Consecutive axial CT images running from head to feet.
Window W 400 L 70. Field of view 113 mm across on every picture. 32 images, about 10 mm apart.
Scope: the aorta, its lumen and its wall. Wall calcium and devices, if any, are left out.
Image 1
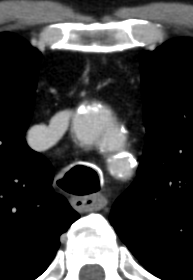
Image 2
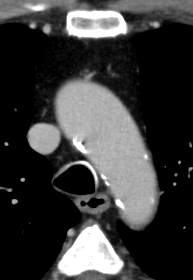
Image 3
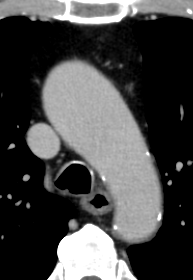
Images 1-3 pass through the aortic arch.
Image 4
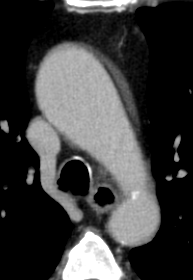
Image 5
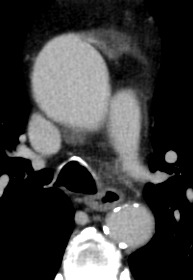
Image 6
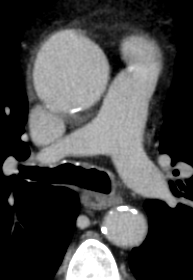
Images 4 to 6: ascending aorta, aortic arch and descending aorta.
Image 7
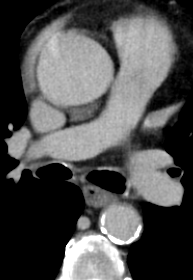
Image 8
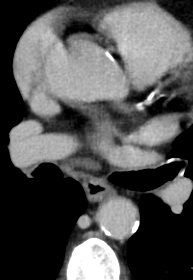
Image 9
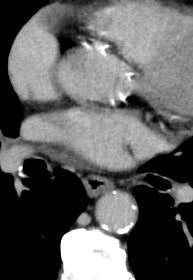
Images 7-9 pass through the ascending aorta and descending aorta.
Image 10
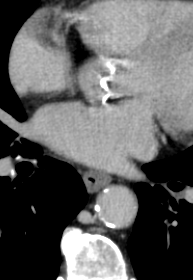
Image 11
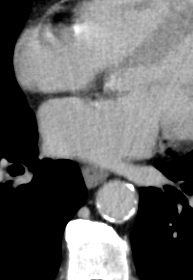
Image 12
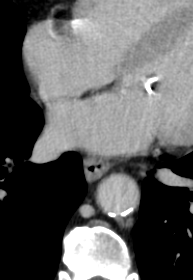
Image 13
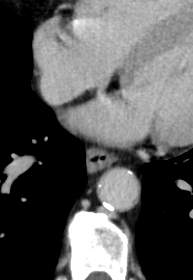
Images 10 to 13: proximal ascending aorta and descending aorta.
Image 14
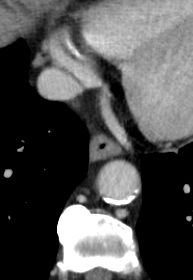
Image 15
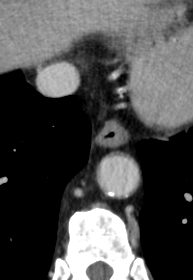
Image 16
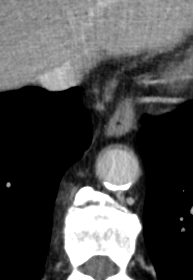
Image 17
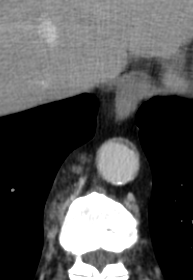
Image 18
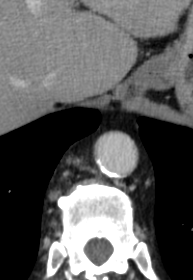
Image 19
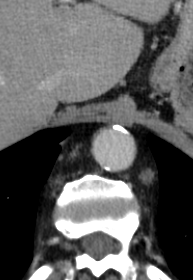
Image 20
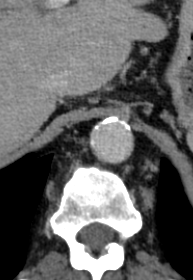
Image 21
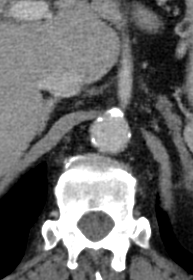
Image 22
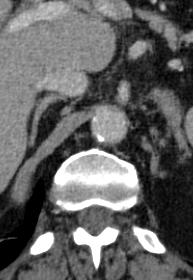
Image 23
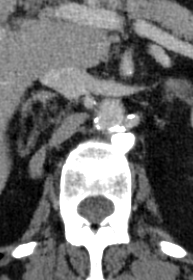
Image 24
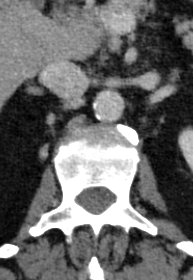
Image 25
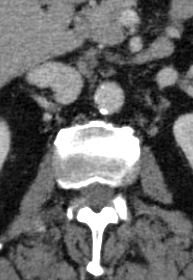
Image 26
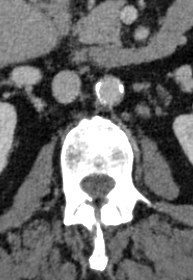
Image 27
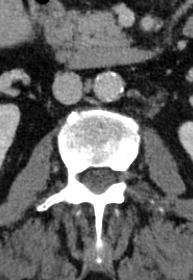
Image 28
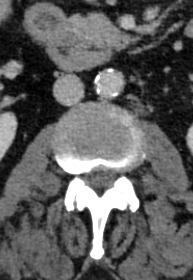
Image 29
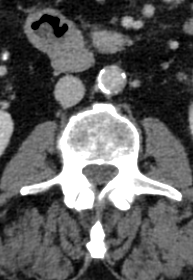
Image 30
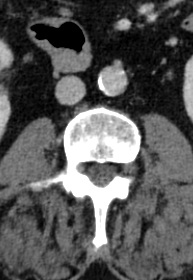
Images 26 to 30: abdominal aorta.
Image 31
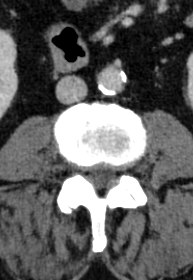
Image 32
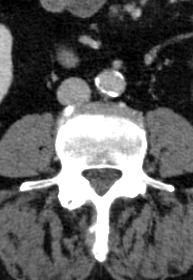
Images 31-32 pass through the abdominal aorta and aortic bifurcation.
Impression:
This is a venous-phase CT. The aortic blood measures about 140 HU. No significant aortic disease.